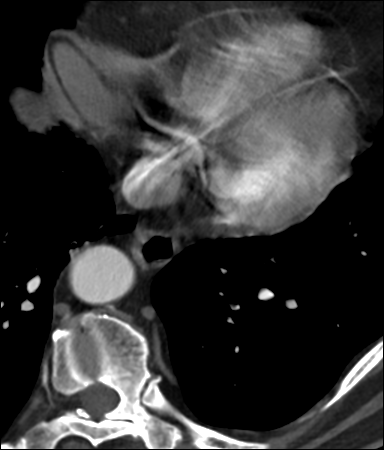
CT angiography of the chest, axial slice.
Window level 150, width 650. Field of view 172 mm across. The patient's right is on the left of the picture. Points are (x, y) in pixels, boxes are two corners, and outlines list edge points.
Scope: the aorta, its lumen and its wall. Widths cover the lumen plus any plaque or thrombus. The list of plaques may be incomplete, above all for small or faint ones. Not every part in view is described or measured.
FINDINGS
Descending thoracic aorta (72, 246)-(132, 302): not aneurysmal, dissected or narrowed, measuring 28 by 25 mm.
IMPRESSION
No aneurysm, dissection or stenosis here.